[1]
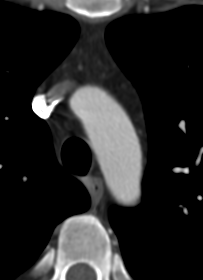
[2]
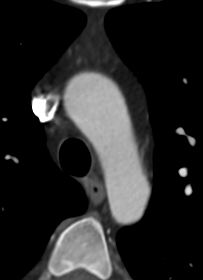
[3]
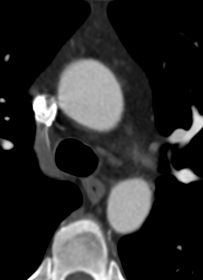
CT angiogram of the aorta, axial stack going downward.
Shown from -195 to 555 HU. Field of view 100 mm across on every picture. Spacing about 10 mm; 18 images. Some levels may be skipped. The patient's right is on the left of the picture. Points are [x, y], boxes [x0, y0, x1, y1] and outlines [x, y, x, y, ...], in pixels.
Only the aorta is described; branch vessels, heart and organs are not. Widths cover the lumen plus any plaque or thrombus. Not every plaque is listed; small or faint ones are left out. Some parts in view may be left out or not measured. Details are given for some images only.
Image 2. Aortic arch outline [82, 73, 97, 73, 108, 79, 119, 91, 125, 104, 138, 162, 148, 185, 148, 196, 144, 208, 141, 215, 134, 221, 120, 222, 112, 214, 100, 155, 67, 112, 64, 94, 70, 81]: normal, seen along its length, about 26 mm in width.
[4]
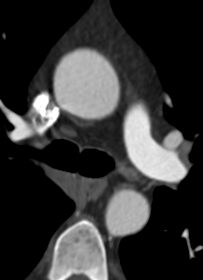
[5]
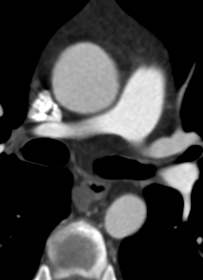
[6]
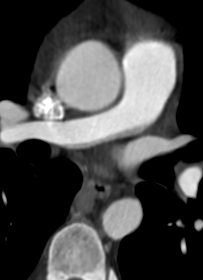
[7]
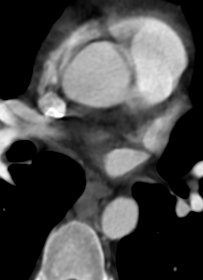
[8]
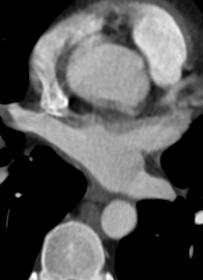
Image 5. Ascending aorta outline [78, 43, 90, 43, 97, 46, 114, 66, 116, 93, 114, 99, 104, 108, 72, 110, 61, 104, 53, 91, 53, 71, 56, 64, 67, 49]: single lumen, without aneurysm or stenosis, 34 x 32 mm. Descending thoracic aorta outline [123, 196, 134, 196, 144, 205, 144, 218, 132, 232, 116, 237, 106, 230, 105, 216, 112, 204]: normal, about 17 mm wide, cut at a slant.
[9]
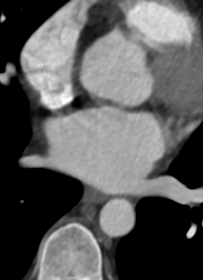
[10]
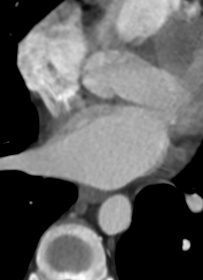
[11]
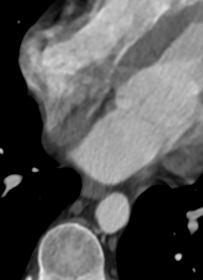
Image 10. Descending thoracic aorta outline [113, 196, 123, 196, 129, 202, 129, 222, 123, 226, 102, 226, 100, 209, 102, 204]: normal, 17 x 15 mm.
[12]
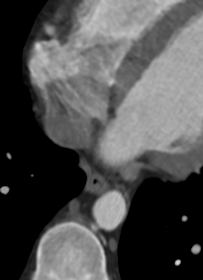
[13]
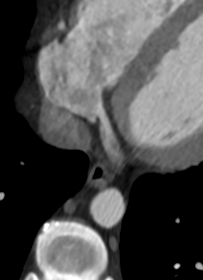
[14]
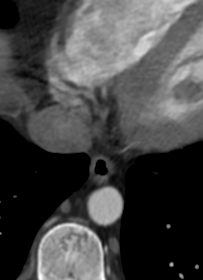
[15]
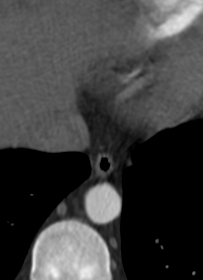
Image 12. Descending thoracic aorta outline [108, 192, 118, 192, 125, 203, 125, 213, 119, 222, 98, 222, 94, 216, 94, 206]: unremarkable, about 16 mm across.
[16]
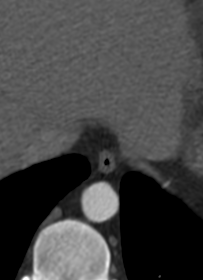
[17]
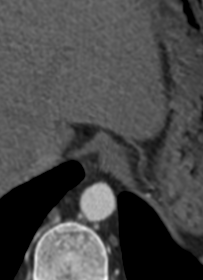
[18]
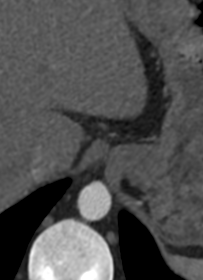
Image 18. Aorta outline [93, 182, 100, 182, 104, 186, 110, 196, 110, 205, 101, 217, 86, 218, 79, 208, 79, 196, 82, 190]: unremarkable, 18 x 16 mm.
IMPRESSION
No aneurysm, dissection or stenosis on these images.